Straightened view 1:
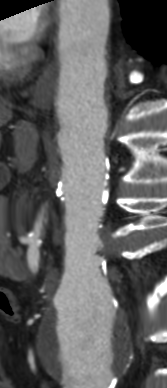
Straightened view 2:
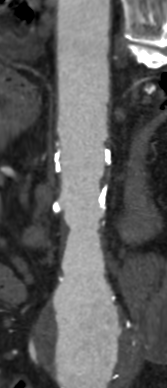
CT angiogram: the aorta straightened along its center line, two perpendicular views.
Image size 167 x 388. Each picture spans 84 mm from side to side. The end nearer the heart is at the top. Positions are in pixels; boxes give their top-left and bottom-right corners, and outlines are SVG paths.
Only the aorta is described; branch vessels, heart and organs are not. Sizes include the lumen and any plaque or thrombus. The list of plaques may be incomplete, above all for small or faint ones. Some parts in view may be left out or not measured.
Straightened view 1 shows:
Aorta from the descending thoracic part to the abdominal part x1=54 y1=0 x2=111 y2=273: single lumen, without dissection or stenosis; this cut does not show the true width, up to about 24 mm wide on this picture. Non-calcified wall material: (x=106, y=100); (x=106, y=145). Calcified plaque: (x=58, y=192); (x=104, y=264); (x=105, y=199).
Abdominal aorta x1=36 y1=268 x2=135 y2=387: aneurysmal, up to about 45 mm wide on this picture. Contrast-filled lumen: outline M92 270H98L102 276H105L111 291L110 300L115 307L109 338L112 353V362L109 367L113 377L108 381L107 387H64L67 383L63 380L64 369L59 356L60 346L56 331L57 309L53 299L64 273Z. Non-calcified wall material: outline M49 303H52L56 309L55 331L59 346L58 356L63 369L60 381L44 369L45 366L37 354L39 346L36 344V338L41 320L45 316V307Z; outline M118 308L123 310L126 316L131 360L123 373L115 376L110 367L113 362L110 338L114 316Z. Calcified plaque: (x=105, y=270); (x=111, y=387); (x=115, y=303).
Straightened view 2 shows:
Aorta from the descending thoracic part to the abdominal part x1=52 y1=0 x2=111 y2=272: mild dilatation in the abdominal part, up to about 26 mm wide on this picture. Non-calcified wall material: (x=66, y=234); (x=104, y=179). Calcified plaque: (x=57, y=167); (x=102, y=196); (x=107, y=154).
Abdominal aorta x1=32 y1=270 x2=133 y2=387: aneurysmal dilatation, up to about 46 mm wide on this picture. Contrast-filled lumen: (x=86, y=338). Non-calcified wall material: (x=47, y=333); (x=123, y=354). Calcified plaque: (x=116, y=376).
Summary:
Aneurysm of the abdominal aorta. Mild dilatation of the abdominal aorta. Calcified plaque and non-calcified plaque or thrombus.